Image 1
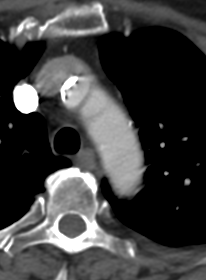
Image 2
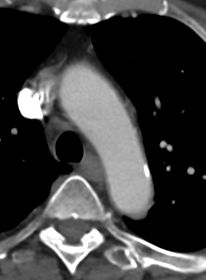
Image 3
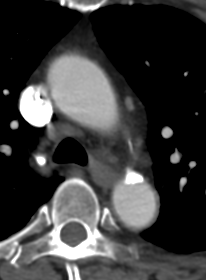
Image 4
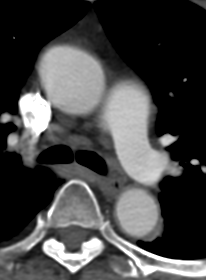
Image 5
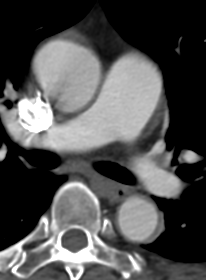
CT angiogram of the aorta, axial stack going downward.
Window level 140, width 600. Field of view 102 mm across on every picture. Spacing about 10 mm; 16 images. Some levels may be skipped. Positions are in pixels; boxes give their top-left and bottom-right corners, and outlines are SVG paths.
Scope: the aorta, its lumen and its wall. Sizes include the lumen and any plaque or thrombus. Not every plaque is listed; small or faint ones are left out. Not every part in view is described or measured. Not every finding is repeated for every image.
Image 2. Aortic arch outline M78 68L89 70L106 83L114 92L134 130L141 158L149 170V194L144 204L137 210H123L116 204L99 150L89 137V132L70 116L62 103L61 88L64 77L71 70Z: no aneurysm, dissection or stenosis, cut lengthwise, about 24 mm wide. Wall calcification: (x=146, y=171).
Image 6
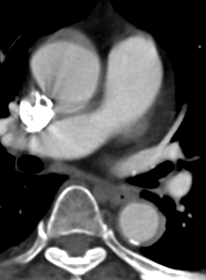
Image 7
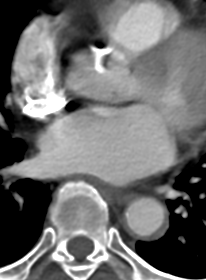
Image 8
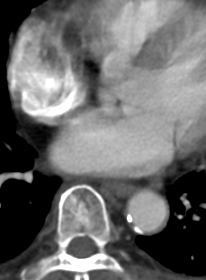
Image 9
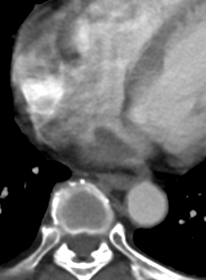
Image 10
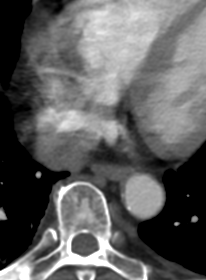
Image 8. Descending aorta x1=122 y1=189 x2=168 y2=236: single lumen, without aneurysm or stenosis, 24 x 23 mm. Lumen: (x=148, y=210). Non-calcified wall material: (x=126, y=208), along the right anterior wall; (x=156, y=230), along the left posterior wall. Wall calcification: (x=129, y=218), on the right side; (x=137, y=229), along the posterior wall.
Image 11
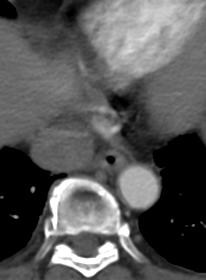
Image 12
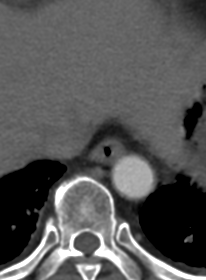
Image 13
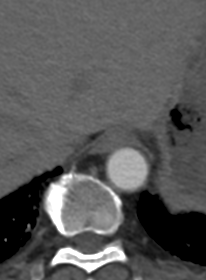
Image 11. Descending aorta x1=116 y1=162 x2=163 y2=209: not aneurysmal, dissected or narrowed, 24 x 24 mm. Lumen: (x=138, y=193). Non-calcified wall material: (x=120, y=193), along the right posterior wall; (x=160, y=183), on the left anterior side.
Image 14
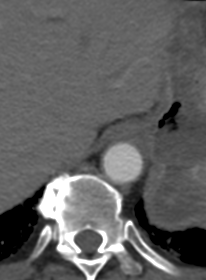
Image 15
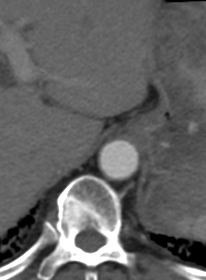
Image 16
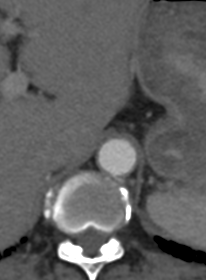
Image 15. Aorta x1=101 y1=142 x2=136 y2=176: single lumen, without aneurysm or stenosis, measuring 18 by 17 mm.
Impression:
No aneurysm, dissection or stenosis on these images. Atherosclerosis, with calcified plaque and non-calcified plaque or thrombus.